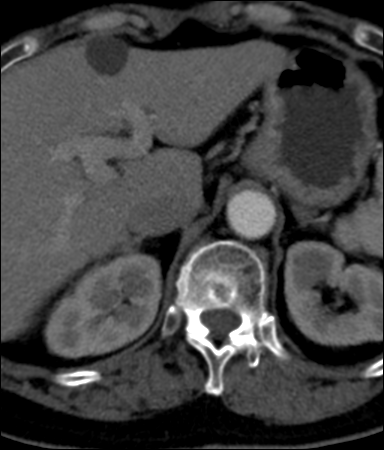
CT angiogram of the aorta, axial slice.
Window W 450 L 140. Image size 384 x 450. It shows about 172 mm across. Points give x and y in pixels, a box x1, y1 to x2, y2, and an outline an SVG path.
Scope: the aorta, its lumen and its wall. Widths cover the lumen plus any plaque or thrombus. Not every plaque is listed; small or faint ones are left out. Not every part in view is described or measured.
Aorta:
Aorta outline M242 192L264 195L273 208L272 224L262 234L248 236L233 226L228 206L233 198Z: no aneurysm, dissection or stenosis, measuring 21 by 20 mm.
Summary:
No aneurysm, dissection or stenosis here.